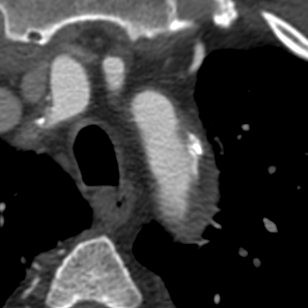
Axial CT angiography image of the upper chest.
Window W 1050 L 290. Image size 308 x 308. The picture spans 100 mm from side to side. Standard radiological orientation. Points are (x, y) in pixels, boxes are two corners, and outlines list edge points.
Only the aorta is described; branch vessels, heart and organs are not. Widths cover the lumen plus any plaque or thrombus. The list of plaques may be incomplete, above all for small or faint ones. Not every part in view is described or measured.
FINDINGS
Aortic arch (133, 93)-(213, 228): single lumen, without aneurysm or stenosis, only partly in this plane. Lumen: outline (139, 93) (159, 93) (171, 103) (177, 120) (175, 140) (183, 144) (196, 161) (196, 173) (190, 175) (192, 180) (186, 190) (182, 213) (175, 213) (174, 208) (166, 204) (149, 163) (145, 140) (133, 114) (133, 99), near 500 HU. Non-calcified plaque or thrombus: outline (175, 109) (187, 113) (197, 127) (185, 139) (177, 133); outline (203, 157) (208, 159) (208, 171) (213, 180) (213, 208) (202, 224) (177, 228) (162, 217) (158, 205) (169, 206) (168, 214) (183, 215) (189, 184) (197, 176) (197, 163). Calcified plaque: (197, 148).
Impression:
No aneurysm, dissection or stenosis here. Atherosclerosis, with calcified and non-calcified wall material.